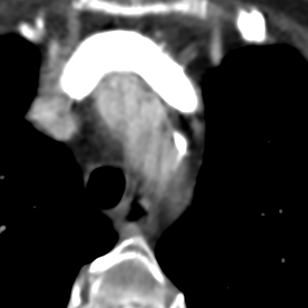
Axial CT angiography image of the upper chest.
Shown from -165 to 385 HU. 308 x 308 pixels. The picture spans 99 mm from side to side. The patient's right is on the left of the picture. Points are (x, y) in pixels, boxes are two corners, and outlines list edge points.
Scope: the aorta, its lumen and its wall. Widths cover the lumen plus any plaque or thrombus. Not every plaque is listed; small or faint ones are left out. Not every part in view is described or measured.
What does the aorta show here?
Aortic arch: outline (112, 71) (136, 73) (166, 103) (170, 126) (187, 142) (187, 155) (177, 175) (165, 185) (151, 183) (139, 168) (130, 164) (123, 140) (103, 122) (94, 105) (94, 89)
- finding: no aneurysm, dissection or stenosis
- size: only partly in this plane
- wall calcification: (181, 144)